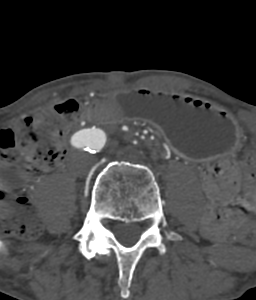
CT angiography of the abdomen, axial slice.
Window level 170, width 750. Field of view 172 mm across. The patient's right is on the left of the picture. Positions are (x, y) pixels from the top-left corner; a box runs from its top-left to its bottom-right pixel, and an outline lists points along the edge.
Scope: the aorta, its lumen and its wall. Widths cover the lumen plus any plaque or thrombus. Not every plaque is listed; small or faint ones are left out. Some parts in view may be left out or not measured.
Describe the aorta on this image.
Abdominal aorta: (72, 129)-(104, 152)
- finding: without aneurysm or stenosis
- size: short axis about 16 mm, close to where it divides
- wall calcification: (92, 151), on the posterior side